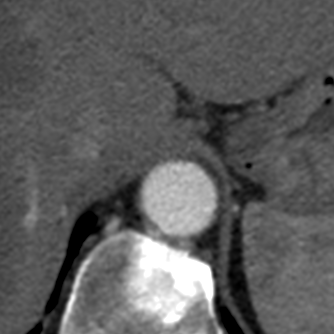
Axial CT angiography image of the aorta.
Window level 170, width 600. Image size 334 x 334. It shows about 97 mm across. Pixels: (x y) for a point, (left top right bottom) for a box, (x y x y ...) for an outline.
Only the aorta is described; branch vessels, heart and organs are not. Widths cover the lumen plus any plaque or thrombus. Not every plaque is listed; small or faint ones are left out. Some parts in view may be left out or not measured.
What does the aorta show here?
Aorta outline (166 163 193 163 215 189 212 215 193 234 162 234 142 205 144 183 158 166): no aneurysm, dissection or stenosis, measuring 22 by 21 mm.